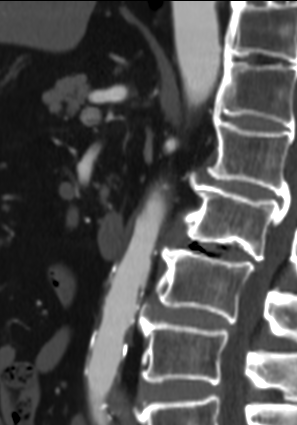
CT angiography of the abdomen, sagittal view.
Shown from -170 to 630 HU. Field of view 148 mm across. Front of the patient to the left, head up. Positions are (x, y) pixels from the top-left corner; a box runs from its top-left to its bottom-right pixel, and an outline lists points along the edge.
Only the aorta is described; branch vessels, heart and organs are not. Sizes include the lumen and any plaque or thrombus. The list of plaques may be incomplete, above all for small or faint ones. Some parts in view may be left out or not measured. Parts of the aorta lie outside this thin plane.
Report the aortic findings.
Aorta from the descending thoracic part to the diaphragm (171, 1)-(220, 111): single lumen, without aneurysm or stenosis, up to about 22 mm wide on this picture. Non-calcified plaque or thrombus: (193, 109), near 50 HU.
Abdominal aorta outline (154, 185) (170, 185) (171, 193) (156, 251) (150, 257) (137, 322) (119, 376) (107, 396) (88, 396) (87, 380) (80, 377) (99, 323) (108, 273) (120, 256) (134, 212): not aneurysmal, dissected or narrowed, greatest width here about 19 mm. Non-calcified plaque or thrombus: (128, 235); (128, 337); (165, 193). Calcified plaque: (93, 340); (125, 349).